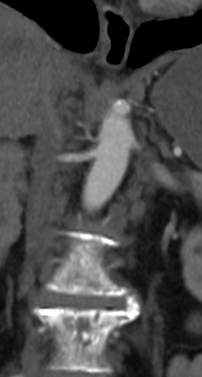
CT angiography of the abdomen, coronal view.
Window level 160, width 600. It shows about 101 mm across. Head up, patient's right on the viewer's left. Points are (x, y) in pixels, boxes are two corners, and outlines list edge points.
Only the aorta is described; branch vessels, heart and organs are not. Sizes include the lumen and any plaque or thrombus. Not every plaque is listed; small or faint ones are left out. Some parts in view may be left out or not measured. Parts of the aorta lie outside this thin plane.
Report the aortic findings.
Abdominal aorta outline (114, 109) (126, 109) (122, 115) (132, 136) (124, 164) (126, 168) (111, 193) (99, 205) (87, 205) (86, 184) (97, 158) (95, 152) (101, 143) (99, 138) (103, 123): not aneurysmal, dissected or narrowed, up to about 15 mm wide on this picture.